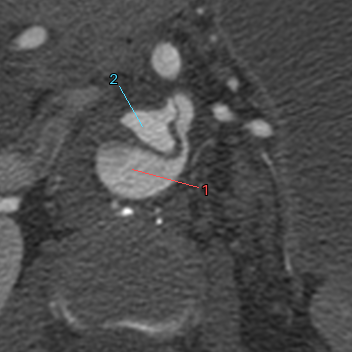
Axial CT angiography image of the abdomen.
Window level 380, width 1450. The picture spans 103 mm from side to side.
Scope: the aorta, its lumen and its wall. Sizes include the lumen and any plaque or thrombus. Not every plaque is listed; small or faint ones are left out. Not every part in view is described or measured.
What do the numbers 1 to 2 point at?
1. False lumen of the abdominal aorta.
2. True lumen of the abdominal aorta.
Dissection of the abdominal aorta.